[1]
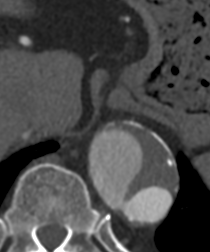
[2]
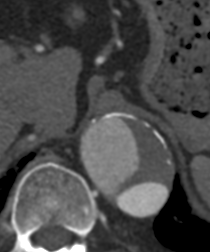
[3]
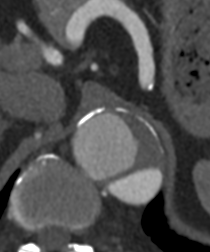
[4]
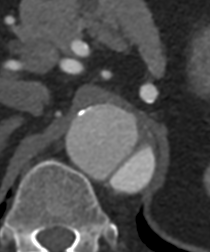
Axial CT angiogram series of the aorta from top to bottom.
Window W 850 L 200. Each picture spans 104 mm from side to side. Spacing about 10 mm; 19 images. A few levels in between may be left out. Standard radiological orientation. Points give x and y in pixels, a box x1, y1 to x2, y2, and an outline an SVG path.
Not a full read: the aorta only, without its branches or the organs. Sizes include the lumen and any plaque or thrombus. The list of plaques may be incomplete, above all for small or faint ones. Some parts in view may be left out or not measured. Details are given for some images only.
Image 3. Aorta outline M98 108L108 110L120 108L137 114L153 128L161 140V183L154 195L145 203H129L120 199L103 184L89 177L76 160L74 154L76 125L83 116Z: dissected, with a true and a false lumen, measuring 52 by 39 mm. True lumen: (x=139, y=187), along the left posterior wall. False lumen: (x=104, y=146), on the right anterior side, near 220 HU. Non-calcified plaque or thrombus: (x=147, y=154), on the left side. Calcified plaque: (x=87, y=117), along the right anterior wall.
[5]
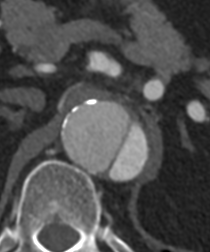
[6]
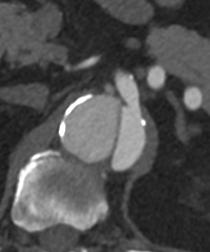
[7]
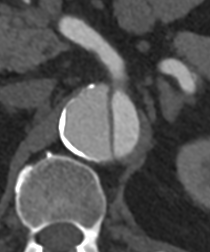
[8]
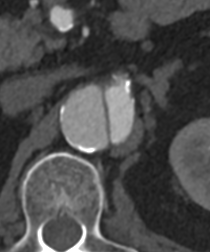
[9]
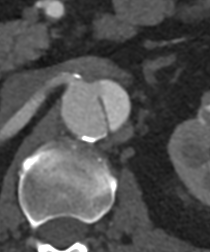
Image 9. Abdominal aorta outline M67 71H77L87 83L108 79L117 83L126 92L130 109L126 120L115 131L93 142L78 139L75 136L62 116V97L67 89L64 74Z: dissection, with two lumens, 36 x 32 mm. True lumen: (x=115, y=102), on the left side. False lumen: (x=81, y=109), along the right wall, near 260 HU. Calcified plaque: (x=77, y=76), along the right anterior wall; (x=85, y=138), along the posterior wall.
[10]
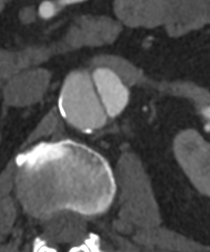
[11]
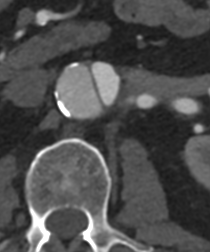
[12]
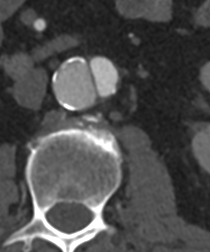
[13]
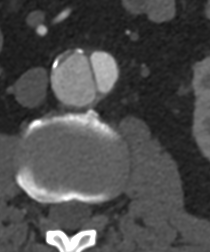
Image 13. Abdominal aorta outline M75 51L105 52L115 60L118 70L112 86L106 92L98 93L90 103L84 105L66 104L57 97L52 88L53 62L60 55H70Z: dissection, with two lumens, measuring 34 by 26 mm. True lumen: (x=104, y=69), along the left wall. False lumen: (x=74, y=83), along the right posterior wall, about 240 HU. Calcified plaque: (x=55, y=64), along the right wall.
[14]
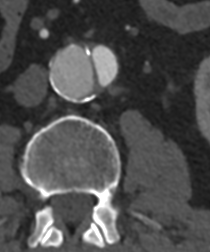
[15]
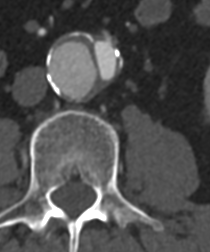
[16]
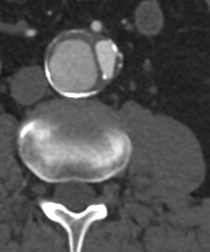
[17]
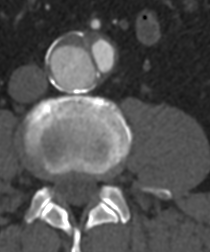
Image 14. Abdominal aorta outline M69 45L90 48L102 45L107 47L116 59L115 77L93 99L82 103L68 101L57 94L49 80L51 71L49 62Z: dissection, 35 x 28 mm. True lumen: (x=104, y=62), along the left wall. False lumen: (x=72, y=72), on the right side, about 250 HU. Non-calcified plaque or thrombus: (x=97, y=89), on the left posterior side. Calcified plaque: (x=87, y=99), along the posterior wall; (x=88, y=52), along the anterior wall.
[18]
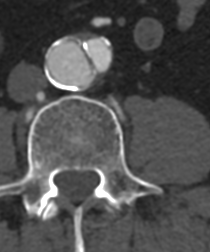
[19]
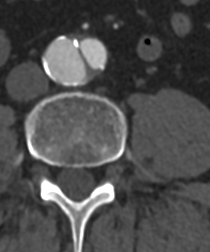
Image 19. Abdominal aorta outline M59 36L69 39L99 40L105 49L104 66L101 69L89 70L81 85H63L54 81L45 72L43 55L52 41Z: dissected, with a true and a false lumen, 32 x 24 mm. True lumen: (x=95, y=52), along the left wall. False lumen: (x=66, y=64), along the right posterior wall, near 330 HU. Calcified plaque: (x=47, y=70), along the right wall; (x=62, y=38), along the right anterior wall; (x=75, y=43), on the anterior side.
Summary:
Dissection of the aorta, seen from images 1 to 19, widest on image 1 (short axis about 41 mm). Aortic wall calcification.